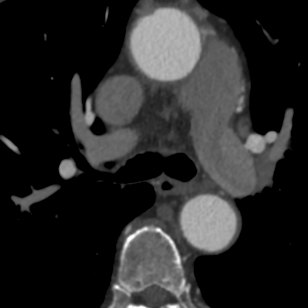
Axial CT angiogram image of the chest.
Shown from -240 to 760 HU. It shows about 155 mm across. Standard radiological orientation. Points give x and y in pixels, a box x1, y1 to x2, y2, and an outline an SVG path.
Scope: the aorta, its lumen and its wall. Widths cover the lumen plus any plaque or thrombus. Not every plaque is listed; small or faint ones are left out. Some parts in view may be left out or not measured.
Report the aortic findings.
[{"segment": "ascending aorta", "location": "x1=130 y1=7 x2=200 y2=80", "finding": "borderline in width, below aneurysm size; no dissection or stenosis", "size": "measuring 37 by 36 mm"},
{"segment": "descending thoracic aorta", "location": "x1=180 y1=194 x2=240 y2=251", "finding": "not aneurysmal, dissected or narrowed", "size": "diameter about 30 mm", "non-calcified wall material": "(x=238, y=222), along the left wall"}]